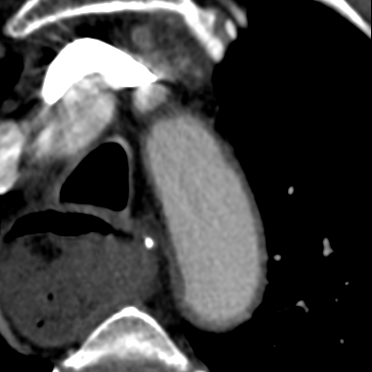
Transverse CT angiography image through the upper chest.
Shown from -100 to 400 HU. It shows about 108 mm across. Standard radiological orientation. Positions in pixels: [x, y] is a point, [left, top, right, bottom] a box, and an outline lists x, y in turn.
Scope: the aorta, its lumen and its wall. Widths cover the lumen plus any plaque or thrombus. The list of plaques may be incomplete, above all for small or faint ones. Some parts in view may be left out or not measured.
FINDINGS
Aortic arch [149, 116, 258, 322]: no aneurysm, dissection or stenosis, cut lengthwise, about 24 mm wide.
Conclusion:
No aneurysm, dissection or stenosis here.